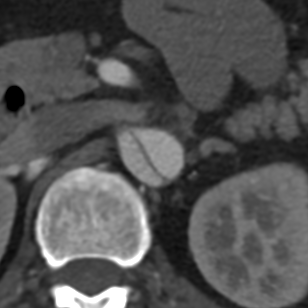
Transverse CT angiography image through the aorta.
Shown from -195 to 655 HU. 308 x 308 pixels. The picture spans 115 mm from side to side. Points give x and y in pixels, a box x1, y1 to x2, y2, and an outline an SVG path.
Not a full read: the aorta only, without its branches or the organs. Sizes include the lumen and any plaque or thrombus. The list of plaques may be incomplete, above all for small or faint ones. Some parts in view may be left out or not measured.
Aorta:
Aorta x1=121 y1=130 x2=182 y2=185: dissected, with a true and a false lumen, 24 x 20 mm. True lumen: (x=165, y=153), along the left anterior wall. False lumen: (x=134, y=159), along the right posterior wall, about 280 HU.
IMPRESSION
Dissection of the aorta.